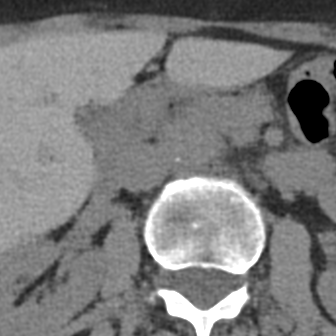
CT of the abdomen, axial slice.
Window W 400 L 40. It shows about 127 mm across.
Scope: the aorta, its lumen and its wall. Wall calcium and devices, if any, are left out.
The image passes through the abdominal aorta.
Conclusion:
This is an unenhanced scan. The aortic blood measures about 40 HU. No significant aortic disease.